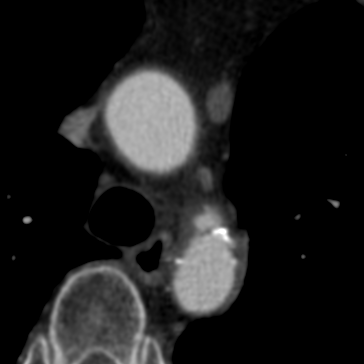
Transverse CT angiography image through the chest.
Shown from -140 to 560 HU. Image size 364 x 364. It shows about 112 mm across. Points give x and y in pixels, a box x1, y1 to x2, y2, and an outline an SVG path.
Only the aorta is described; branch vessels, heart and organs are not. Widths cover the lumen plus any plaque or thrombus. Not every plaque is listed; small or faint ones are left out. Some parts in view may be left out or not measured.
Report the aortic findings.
Ascending aorta x1=105 y1=70 x2=196 y2=171: single lumen, without aneurysm or stenosis, short axis about 27 mm (oblique cut).
Descending aorta x1=173 y1=209 x2=235 y2=312: single lumen, without aneurysm or stenosis, seen along its length, about 18 mm in width. Contrast-filled lumen: about 310 HU. Wall calcification: (x=222, y=231).